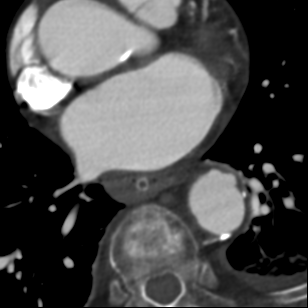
Transverse CT angiography image through the chest.
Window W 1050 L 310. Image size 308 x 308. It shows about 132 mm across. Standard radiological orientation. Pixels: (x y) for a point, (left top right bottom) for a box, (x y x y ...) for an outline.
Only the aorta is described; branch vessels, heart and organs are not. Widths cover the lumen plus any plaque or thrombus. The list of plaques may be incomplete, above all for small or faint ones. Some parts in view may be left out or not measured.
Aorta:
Descending aorta (189 171 248 238): single lumen, without aneurysm or stenosis, 30 x 25 mm. Patent lumen: about 500 HU. Wall calcification: (224 236), on the posterior side.
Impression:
No aneurysm, dissection or stenosis here. Atherosclerosis, with aortic wall calcification.